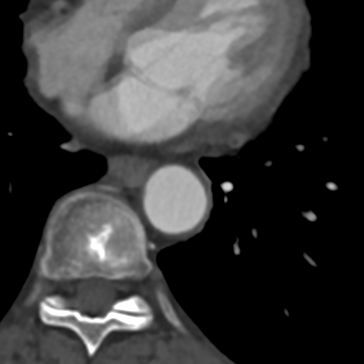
CT angiography of the chest, axial slice.
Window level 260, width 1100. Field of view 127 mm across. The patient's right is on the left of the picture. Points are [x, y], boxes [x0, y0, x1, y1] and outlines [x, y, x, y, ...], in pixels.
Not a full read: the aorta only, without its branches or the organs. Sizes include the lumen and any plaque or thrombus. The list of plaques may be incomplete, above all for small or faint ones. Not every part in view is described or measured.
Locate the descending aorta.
[145, 168, 205, 232].
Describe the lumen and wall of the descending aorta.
Patent lumen: about 470 HU.
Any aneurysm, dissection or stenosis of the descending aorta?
Not aneurysmal, dissected or narrowed.
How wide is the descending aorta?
Measuring 23 by 21 mm.